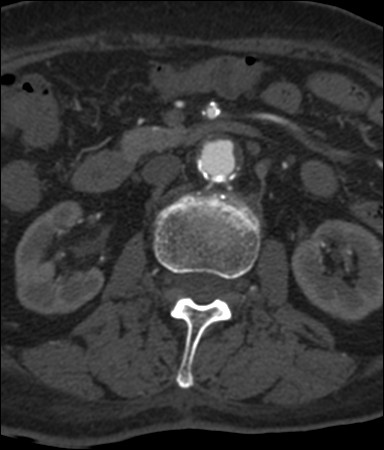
Axial CT angiogram image of the abdomen.
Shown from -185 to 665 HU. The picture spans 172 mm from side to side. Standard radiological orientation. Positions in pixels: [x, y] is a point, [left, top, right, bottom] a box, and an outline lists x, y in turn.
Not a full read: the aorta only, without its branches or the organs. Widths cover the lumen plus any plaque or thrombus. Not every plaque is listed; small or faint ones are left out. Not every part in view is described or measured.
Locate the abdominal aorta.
[197, 134, 240, 182].
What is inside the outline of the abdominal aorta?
Patent lumen: [217, 157], taking 60% of the vessel's area, about 400 HU. Non-calcified plaque or thrombus: [203, 140], on the right anterior side; [213, 137], on the anterior side; outline [234, 142, 240, 147, 239, 161, 236, 161, 233, 154], on the left side. Wall calcification: [205, 174], along the right posterior wall; [219, 178], on the posterior side; [231, 177], on the left posterior side.
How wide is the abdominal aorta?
23 x 20 mm.
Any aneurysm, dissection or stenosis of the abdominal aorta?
Wall thickening from plaque or thrombus, without a tight stenosis.